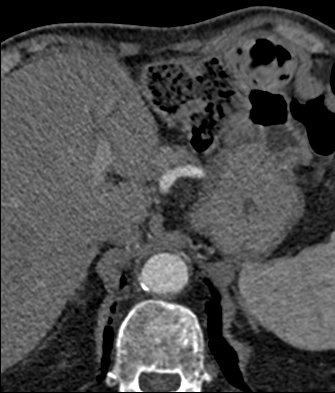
Axial CT angiography image of the aorta.
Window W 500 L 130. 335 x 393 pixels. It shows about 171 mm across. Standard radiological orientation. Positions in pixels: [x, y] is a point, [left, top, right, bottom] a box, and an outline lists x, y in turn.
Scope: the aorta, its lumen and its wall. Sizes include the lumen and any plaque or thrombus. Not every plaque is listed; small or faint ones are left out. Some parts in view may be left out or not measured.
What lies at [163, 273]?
Patent lumen of the aorta.
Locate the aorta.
[138, 248, 189, 295].
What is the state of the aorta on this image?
Mild dilatation; no dissection or stenosis.
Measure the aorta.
About 26 mm across.
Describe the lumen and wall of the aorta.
Patent lumen: [163, 273], about 210 HU. Non-calcified plaque or thrombus: outline [157, 248, 172, 249, 176, 253, 154, 254, 139, 273, 138, 267, 141, 259, 148, 252], along the right anterior wall, about 30 HU. Wall calcification: [145, 288], along the right posterior wall.